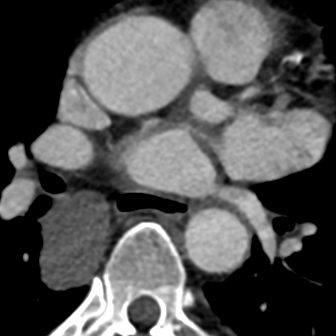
Axial CT angiogram image of the chest.
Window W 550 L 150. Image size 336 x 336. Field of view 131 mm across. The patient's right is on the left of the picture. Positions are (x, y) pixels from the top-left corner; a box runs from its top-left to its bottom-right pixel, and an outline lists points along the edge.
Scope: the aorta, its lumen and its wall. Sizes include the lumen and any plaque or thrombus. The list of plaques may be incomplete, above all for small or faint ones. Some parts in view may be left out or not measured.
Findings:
Ascending aorta (84, 18)-(189, 113): borderline calibre; not dissected or narrowed, about 36 mm wide, cut at a slant.
Descending thoracic aorta (187, 201)-(251, 271): single lumen, without aneurysm or stenosis, measuring 28 by 24 mm. Patent lumen: about 250 HU. Non-calcified wall material: outline (215, 201) (234, 203) (246, 214) (251, 224) (251, 238) (247, 238) (245, 227) (232, 214) (205, 208), along the left anterior wall.
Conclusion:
Borderline calibre of the ascending aorta. Atherosclerosis, with non-calcified plaque or thrombus.